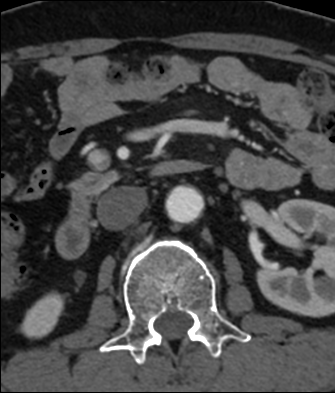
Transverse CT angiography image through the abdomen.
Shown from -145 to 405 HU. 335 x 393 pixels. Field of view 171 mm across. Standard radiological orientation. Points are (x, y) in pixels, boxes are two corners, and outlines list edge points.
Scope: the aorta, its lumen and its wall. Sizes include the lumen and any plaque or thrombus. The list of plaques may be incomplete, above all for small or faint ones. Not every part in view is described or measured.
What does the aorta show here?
[{"segment": "abdominal aorta", "location": "(166, 185)-(203, 220)", "finding": "single lumen, without aneurysm or stenosis", "size": "measuring 20 by 18 mm"}]